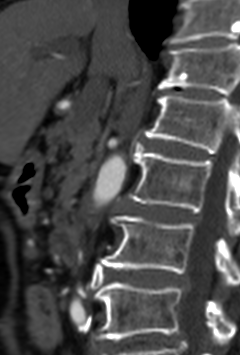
Sagittal CT angiogram reformat of the abdominal aorta.
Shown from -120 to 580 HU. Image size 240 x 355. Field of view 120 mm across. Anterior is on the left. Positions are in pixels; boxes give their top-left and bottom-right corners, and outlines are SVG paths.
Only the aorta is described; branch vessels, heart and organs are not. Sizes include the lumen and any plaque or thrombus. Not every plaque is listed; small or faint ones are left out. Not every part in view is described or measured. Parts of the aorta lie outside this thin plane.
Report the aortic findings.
Abdominal aorta outline M112 156L122 157L126 165V172L116 195L102 205H96L93 190L97 177L101 166Z: not aneurysmal, dissected or narrowed, up to about 13 mm wide on this picture.